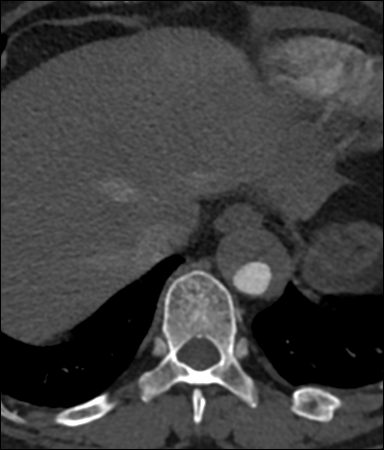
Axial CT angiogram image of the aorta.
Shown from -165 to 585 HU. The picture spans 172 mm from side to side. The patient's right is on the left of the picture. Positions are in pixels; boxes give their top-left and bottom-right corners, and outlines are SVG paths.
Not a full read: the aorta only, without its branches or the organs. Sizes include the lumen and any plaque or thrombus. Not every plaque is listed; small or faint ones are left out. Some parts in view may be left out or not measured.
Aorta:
Aorta x1=218 y1=228 x2=290 y2=297: dissection, with two lumens, about 29 mm wide, cut at a slant. True lumen: (x=253, y=278), on the posterior side, about 330 HU. False lumen: (x=246, y=247), nearly circumferential, about 50 HU.
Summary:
Dissection of the aorta.